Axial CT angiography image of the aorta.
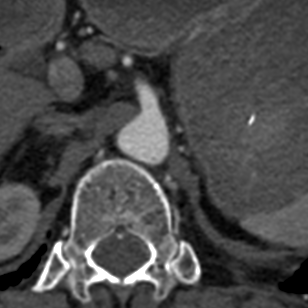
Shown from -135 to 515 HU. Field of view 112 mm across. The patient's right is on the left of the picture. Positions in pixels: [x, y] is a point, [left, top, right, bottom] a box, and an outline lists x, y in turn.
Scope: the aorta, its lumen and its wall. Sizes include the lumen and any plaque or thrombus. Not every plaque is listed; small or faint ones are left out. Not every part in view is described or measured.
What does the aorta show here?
Aorta [119, 120, 166, 161]: single lumen, without aneurysm or stenosis, measuring 18 by 15 mm.